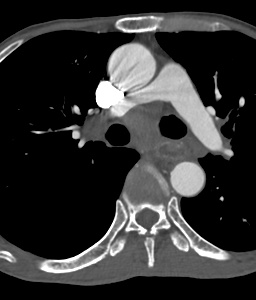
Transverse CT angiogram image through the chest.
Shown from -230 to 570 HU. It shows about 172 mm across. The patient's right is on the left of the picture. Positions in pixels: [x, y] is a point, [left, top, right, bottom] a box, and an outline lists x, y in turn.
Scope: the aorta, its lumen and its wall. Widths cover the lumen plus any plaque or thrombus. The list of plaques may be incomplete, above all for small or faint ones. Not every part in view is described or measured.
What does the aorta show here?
Ascending aorta: outline [127, 44, 142, 45, 149, 51, 155, 62, 155, 69, 152, 77, 144, 85, 134, 90, 127, 90, 123, 87, 116, 86, 108, 75, 110, 57, 116, 49]
- finding: not aneurysmal, dissected or narrowed
- size: 33 x 31 mm
- contrast-filled lumen: about 380 HU
Descending aorta: outline [182, 162, 196, 164, 203, 173, 203, 183, 201, 187, 191, 195, 179, 193, 171, 183, 170, 172]
- finding: single lumen, without aneurysm or stenosis
- size: about 23 mm across
- contrast-filled lumen: near 390 HU